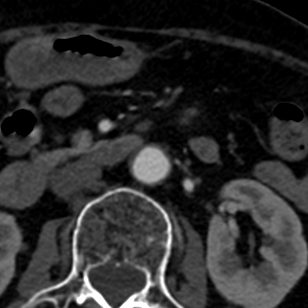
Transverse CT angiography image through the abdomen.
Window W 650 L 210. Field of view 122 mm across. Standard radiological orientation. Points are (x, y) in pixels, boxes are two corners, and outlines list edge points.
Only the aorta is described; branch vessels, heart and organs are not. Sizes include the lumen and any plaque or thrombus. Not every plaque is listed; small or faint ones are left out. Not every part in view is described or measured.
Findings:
Abdominal aorta (132, 147)-(169, 182): no aneurysm, dissection or stenosis, about 14 mm across.
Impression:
No aneurysm, dissection or stenosis here.